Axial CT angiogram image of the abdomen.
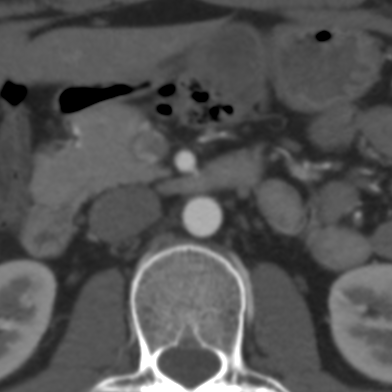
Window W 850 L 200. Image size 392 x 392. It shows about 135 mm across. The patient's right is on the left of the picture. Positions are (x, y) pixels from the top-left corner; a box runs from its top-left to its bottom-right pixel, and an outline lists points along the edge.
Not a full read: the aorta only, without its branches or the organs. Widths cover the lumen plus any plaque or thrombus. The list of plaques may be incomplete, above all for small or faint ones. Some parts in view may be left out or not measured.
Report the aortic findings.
Abdominal aorta (183, 198)-(219, 234): normal, diameter about 13 mm.